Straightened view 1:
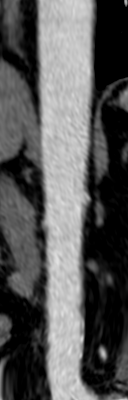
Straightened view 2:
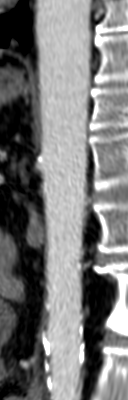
Straightened (curved planar) CT angiography reformats of the aorta in two planes at right angles.
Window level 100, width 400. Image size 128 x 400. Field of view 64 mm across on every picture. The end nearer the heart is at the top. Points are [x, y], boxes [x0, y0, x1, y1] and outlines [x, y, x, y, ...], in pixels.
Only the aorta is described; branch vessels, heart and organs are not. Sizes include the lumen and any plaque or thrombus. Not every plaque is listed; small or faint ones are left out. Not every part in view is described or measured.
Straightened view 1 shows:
Aorta from the descending thoracic part to the abdominal part outline [40, 0, 91, 3, 93, 37, 81, 180, 87, 198, 80, 212, 78, 250, 84, 308, 81, 377, 94, 399, 53, 399, 44, 376, 50, 231, 42, 145]: no aneurysm, dissection or stenosis, up to about 26 mm wide on this picture. Non-calcified wall material: outline [47, 316, 50, 318, 47, 334, 50, 343, 48, 350, 44, 347, 46, 342, 43, 340]; [80, 307].
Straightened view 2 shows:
Aorta from the descending thoracic part to the abdominal part outline [39, 0, 89, 0, 86, 18, 92, 24, 87, 46, 79, 237, 84, 376, 76, 399, 50, 396, 42, 340, 49, 225, 45, 175, 36, 162, 44, 138, 41, 54, 36, 50, 40, 47]: not aneurysmal, dissected or narrowed, greatest width here about 26 mm. Non-calcified wall material: [81, 377]. Calcified plaque: [46, 345]; [49, 384]; [81, 355].
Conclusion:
No aneurysm, dissection or stenosis here. Atherosclerosis, with calcified and non-calcified wall material.